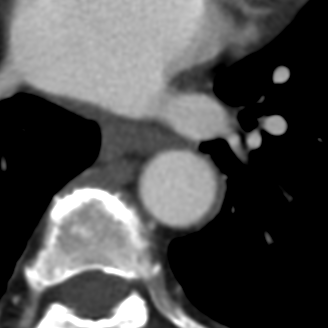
Axial CT angiogram image of the chest.
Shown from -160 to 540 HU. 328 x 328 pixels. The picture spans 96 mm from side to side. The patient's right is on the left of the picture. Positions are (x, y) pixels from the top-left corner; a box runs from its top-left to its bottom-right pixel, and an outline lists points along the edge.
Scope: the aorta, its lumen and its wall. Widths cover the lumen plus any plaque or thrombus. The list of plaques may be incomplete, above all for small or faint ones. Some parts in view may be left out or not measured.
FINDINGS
Descending aorta (140, 152)-(215, 224): not aneurysmal, dissected or narrowed, measuring 22 by 21 mm.
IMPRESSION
No aneurysm, dissection or stenosis here.